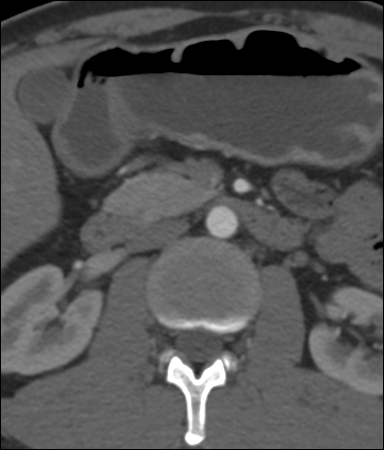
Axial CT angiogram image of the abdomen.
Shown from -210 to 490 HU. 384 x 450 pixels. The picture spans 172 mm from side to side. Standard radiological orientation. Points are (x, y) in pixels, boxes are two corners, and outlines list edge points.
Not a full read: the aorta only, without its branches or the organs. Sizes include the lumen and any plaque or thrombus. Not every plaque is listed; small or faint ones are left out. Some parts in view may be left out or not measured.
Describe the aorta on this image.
Abdominal aorta (207, 207)-(234, 236): unremarkable, 14 x 12 mm.